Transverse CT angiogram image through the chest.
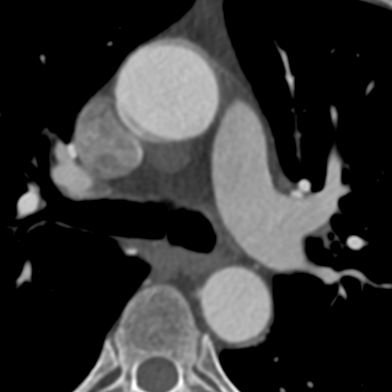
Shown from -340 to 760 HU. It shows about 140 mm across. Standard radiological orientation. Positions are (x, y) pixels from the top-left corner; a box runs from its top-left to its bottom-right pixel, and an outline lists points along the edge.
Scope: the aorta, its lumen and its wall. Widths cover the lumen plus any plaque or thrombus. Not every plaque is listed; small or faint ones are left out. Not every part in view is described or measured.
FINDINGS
Ascending aorta (115, 40)-(219, 141): borderline calibre; not dissected or narrowed, 37 x 36 mm.
Descending aorta (201, 267)-(270, 342): no aneurysm, dissection or stenosis, about 26 mm across. Patent lumen: about 420 HU.
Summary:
Borderline calibre of the ascending aorta.